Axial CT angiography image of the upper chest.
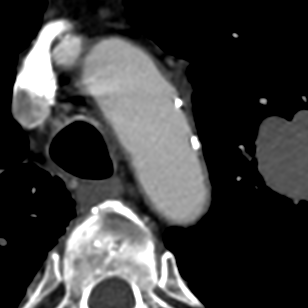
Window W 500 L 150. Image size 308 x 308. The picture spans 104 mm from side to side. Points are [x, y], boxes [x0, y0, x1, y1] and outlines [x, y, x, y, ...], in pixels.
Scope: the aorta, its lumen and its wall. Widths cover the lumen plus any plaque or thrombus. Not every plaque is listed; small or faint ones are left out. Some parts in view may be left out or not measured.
FINDINGS
Aortic arch outline [61, 40, 69, 40, 83, 48, 139, 48, 167, 70, 201, 142, 205, 202, 193, 220, 174, 222, 152, 204, 136, 176, 128, 152, 98, 102, 82, 88, 80, 70, 55, 59, 55, 46]: no aneurysm, dissection or stenosis, seen along its length, about 25 mm in width. Contrast-filled lumen: near 220 HU. Calcified plaque: [178, 102]; [194, 141].
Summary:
No aneurysm, dissection or stenosis here. Atherosclerosis, with calcified plaque.